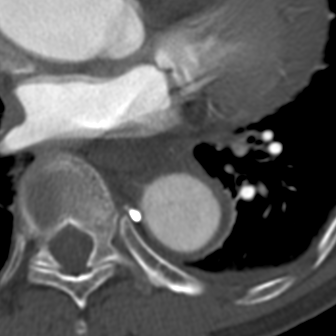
Transverse CT angiography image through the chest.
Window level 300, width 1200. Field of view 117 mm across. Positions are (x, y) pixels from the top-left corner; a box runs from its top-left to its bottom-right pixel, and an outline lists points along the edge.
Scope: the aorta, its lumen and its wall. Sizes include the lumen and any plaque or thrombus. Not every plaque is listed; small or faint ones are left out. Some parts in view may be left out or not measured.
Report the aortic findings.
Descending thoracic aorta (139, 172)-(221, 253): single lumen, without aneurysm or stenosis, diameter about 28 mm. Patent lumen: about 460 HU.